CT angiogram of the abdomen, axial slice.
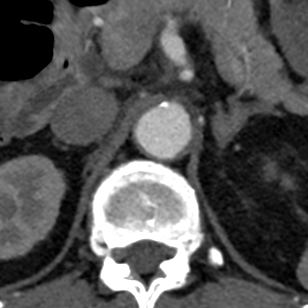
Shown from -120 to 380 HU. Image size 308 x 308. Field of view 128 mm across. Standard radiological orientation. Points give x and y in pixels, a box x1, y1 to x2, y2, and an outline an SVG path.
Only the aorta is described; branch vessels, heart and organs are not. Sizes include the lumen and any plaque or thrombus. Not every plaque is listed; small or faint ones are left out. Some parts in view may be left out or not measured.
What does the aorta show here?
Abdominal aorta outline M160 103H174L188 116L190 137L171 157H159L150 153L137 138L139 121Z: single lumen, without aneurysm or stenosis, diameter about 22 mm. Wall calcification: (x=164, y=104), on the anterior side.